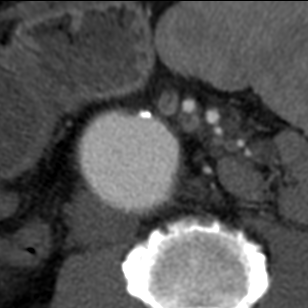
Axial CT angiogram image of the abdomen.
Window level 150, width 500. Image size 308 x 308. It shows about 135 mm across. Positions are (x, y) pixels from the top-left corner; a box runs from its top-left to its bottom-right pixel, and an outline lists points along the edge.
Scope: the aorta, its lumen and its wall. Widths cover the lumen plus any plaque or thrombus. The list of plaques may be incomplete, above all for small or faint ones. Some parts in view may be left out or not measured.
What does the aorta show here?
Abdominal aorta (81, 107)-(186, 211): aneurysmal, diameter about 46 mm. Lumen: about 210 HU. Non-calcified plaque or thrombus: outline (121, 107) (140, 109) (136, 116) (127, 117) (116, 111), on the anterior side; outline (166, 124) (170, 124) (178, 134) (186, 152) (183, 179) (170, 198) (165, 192) (171, 188) (171, 175) (176, 172) (179, 146), along the left wall. Wall calcification: (147, 114), on the anterior side.